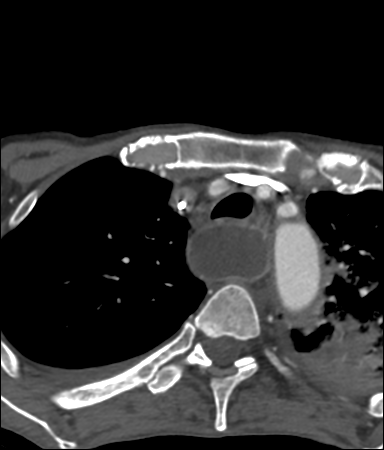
Axial CT angiogram image of the upper chest.
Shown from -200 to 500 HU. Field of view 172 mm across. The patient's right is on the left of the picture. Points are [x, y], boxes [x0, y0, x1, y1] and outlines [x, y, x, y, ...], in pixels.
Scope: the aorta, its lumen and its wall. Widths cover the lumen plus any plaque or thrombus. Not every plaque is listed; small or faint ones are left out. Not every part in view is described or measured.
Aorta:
Aortic arch [275, 224, 318, 308]: no aneurysm, dissection or stenosis, seen along its length, about 19 mm in width. Lumen: near 300 HU.
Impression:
No aneurysm, dissection or stenosis here.